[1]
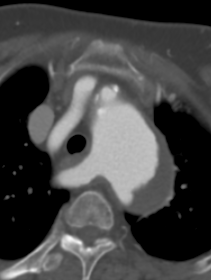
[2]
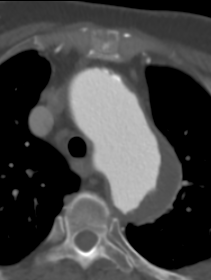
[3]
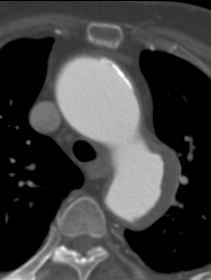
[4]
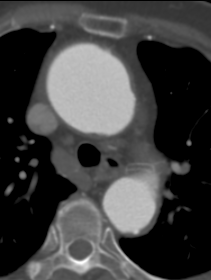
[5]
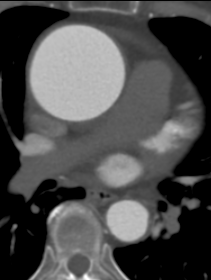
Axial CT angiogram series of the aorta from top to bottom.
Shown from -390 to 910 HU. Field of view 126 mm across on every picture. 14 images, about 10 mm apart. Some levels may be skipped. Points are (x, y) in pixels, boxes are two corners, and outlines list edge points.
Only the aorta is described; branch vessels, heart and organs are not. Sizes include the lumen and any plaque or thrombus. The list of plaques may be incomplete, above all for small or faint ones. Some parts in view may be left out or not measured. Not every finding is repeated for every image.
Image 4. Ascending aorta (46, 43)-(135, 134): aneurysmal dilatation, about 49 mm wide, cut at a slant. Descending thoracic aorta (102, 163)-(163, 236): aneurysmal, 45 x 33 mm. Contrast-filled lumen: (129, 203). Non-calcified plaque or thrombus: (147, 228), on the left posterior side.
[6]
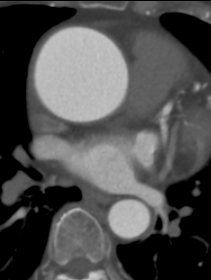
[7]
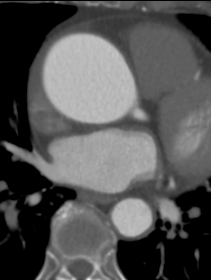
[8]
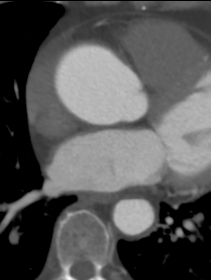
Image 7. Proximal ascending aorta (43, 33)-(136, 123): aneurysmal dilatation, 60 x 51 mm. Descending thoracic aorta (111, 198)-(152, 236): no aneurysm, dissection or stenosis, diameter about 24 mm.
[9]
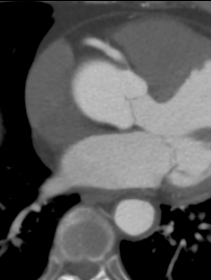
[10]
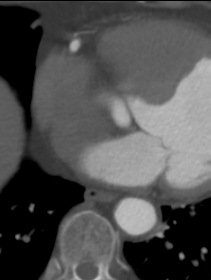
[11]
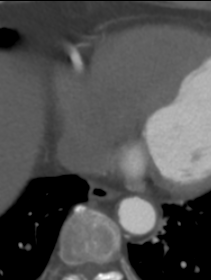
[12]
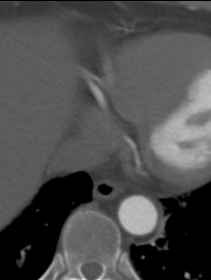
Image 12. Descending thoracic aorta (118, 196)-(156, 234): no aneurysm, dissection or stenosis, diameter about 24 mm.
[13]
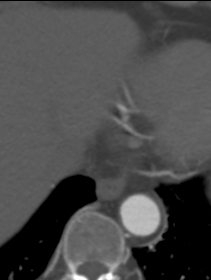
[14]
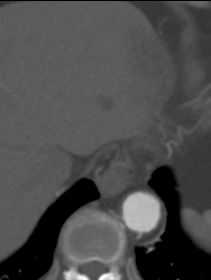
Image 14. Aorta (123, 192)-(160, 232): not aneurysmal, dissected or narrowed, measuring 25 by 23 mm.
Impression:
Aneurysm of the ascending aorta, aortic arch and descending thoracic aorta, seen from images 1 to 8, widest on image 5 (short axis about 57 mm). Calcified and non-calcified wall material.